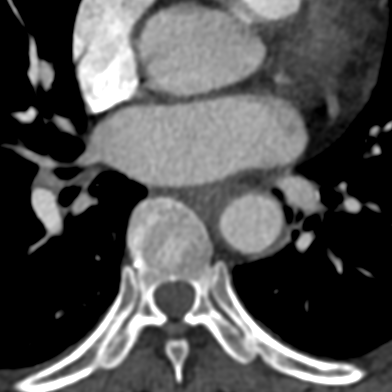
Axial CT angiography image of the chest.
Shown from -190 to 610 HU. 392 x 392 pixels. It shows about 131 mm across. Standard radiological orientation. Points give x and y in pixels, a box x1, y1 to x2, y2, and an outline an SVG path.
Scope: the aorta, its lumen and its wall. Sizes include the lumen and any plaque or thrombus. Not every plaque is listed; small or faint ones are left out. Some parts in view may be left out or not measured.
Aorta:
Descending thoracic aorta x1=220 y1=194 x2=281 y2=251: unremarkable, about 20 mm across.
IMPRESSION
Normal aorta here.